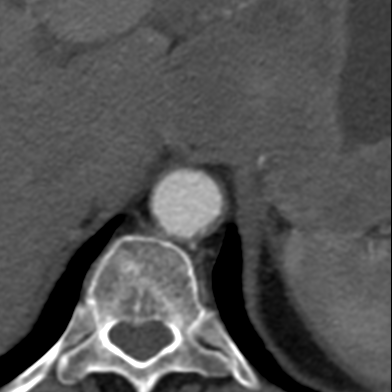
Transverse CT angiogram image through the aorta.
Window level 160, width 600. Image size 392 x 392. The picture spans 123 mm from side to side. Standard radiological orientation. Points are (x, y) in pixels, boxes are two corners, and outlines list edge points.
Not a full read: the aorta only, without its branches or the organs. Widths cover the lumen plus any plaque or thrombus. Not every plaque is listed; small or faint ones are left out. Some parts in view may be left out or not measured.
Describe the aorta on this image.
Aorta outline (175, 172) (201, 174) (216, 187) (223, 211) (223, 221) (216, 230) (203, 237) (184, 237) (169, 233) (160, 224) (154, 211) (156, 189): not aneurysmal, dissected or narrowed, diameter about 22 mm. Patent lumen: near 270 HU. Non-calcified wall material: (213, 225), along the left posterior wall, near 80 HU.